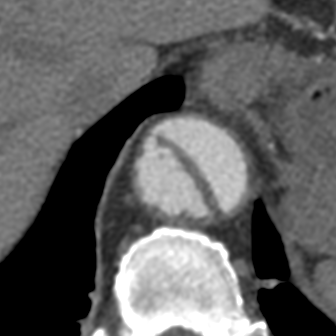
CT angiography of the aorta, axial slice.
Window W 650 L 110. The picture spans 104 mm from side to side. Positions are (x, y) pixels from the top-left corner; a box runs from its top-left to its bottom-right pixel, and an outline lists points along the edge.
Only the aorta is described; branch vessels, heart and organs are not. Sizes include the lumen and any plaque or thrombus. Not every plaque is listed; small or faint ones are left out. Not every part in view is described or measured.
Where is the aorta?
Outline (174, 118) (206, 121) (221, 129) (239, 147) (245, 164) (245, 191) (232, 208) (215, 208) (206, 215) (187, 211) (167, 213) (143, 197) (138, 184) (138, 160) (145, 151) (145, 142) (158, 125).
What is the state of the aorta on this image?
Dissected, with a true and a false lumen.
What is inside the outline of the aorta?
True lumen: (168, 175), along the right posterior wall, about 260 HU. False lumen: (184, 131), along the anterior wall, about 260 HU.
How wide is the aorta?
Measuring 34 by 30 mm.